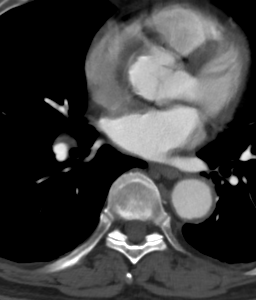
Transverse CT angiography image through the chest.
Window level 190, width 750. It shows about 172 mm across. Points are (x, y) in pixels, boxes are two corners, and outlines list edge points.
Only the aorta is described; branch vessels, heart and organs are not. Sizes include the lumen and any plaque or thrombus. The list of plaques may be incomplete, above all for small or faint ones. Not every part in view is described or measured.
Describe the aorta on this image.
Descending aorta: (169, 177)-(213, 221)
- finding: no aneurysm, dissection or stenosis
- size: measuring 30 by 30 mm
- patent lumen: (191, 198), near 340 HU